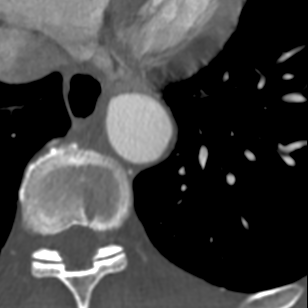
CT angiography of the chest, axial slice.
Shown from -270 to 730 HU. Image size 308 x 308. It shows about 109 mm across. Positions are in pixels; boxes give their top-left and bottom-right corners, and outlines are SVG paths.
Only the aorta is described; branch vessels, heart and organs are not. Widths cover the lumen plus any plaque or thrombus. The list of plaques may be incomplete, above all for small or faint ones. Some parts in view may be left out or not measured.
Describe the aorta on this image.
Descending thoracic aorta x1=106 y1=93 x2=169 y2=161: not aneurysmal, dissected or narrowed, about 24 mm across. Lumen: near 460 HU.